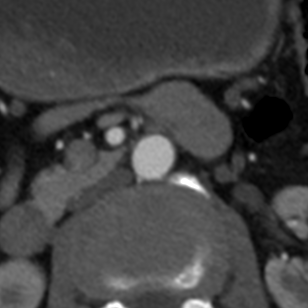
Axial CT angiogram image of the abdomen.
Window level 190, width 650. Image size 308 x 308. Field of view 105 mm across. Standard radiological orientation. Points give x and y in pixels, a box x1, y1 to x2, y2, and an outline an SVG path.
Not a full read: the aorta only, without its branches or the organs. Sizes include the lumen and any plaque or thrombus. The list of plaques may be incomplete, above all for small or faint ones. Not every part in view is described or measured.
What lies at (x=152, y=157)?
Patent lumen of the abdominal aorta.
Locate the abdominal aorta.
x1=134 y1=137 x2=171 y2=177.
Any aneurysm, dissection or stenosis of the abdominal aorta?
No aneurysm, dissection or stenosis.
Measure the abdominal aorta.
Measuring 15 by 13 mm.
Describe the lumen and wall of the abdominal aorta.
Patent lumen: about 310 HU.